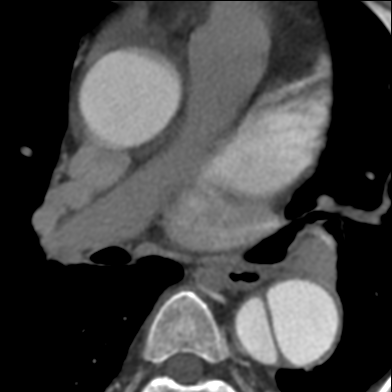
CT angiography of the chest, axial slice.
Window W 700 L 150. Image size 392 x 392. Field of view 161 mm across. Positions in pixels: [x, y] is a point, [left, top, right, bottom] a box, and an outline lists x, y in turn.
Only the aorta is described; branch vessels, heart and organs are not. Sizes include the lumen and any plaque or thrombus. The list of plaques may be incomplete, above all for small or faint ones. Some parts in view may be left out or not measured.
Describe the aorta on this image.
[{"segment": "ascending aorta", "location": "[81, 54, 178, 144]", "finding": "borderline calibre; not dissected or narrowed", "size": "diameter about 38 mm"},
{"segment": "descending aorta", "location": "[236, 277, 339, 367]", "finding": "dissected and aneurysmal", "size": "42 x 36 mm", "true lumen": "outline [253, 296, 257, 296, 266, 308, 269, 326, 272, 327, 280, 350, 275, 364, 265, 364, 260, 359, 236, 323, 239, 308], along the right wall", "false lumen": "[305, 320], along the left wall, near 360 HU"}]
The ascending aorta is spared here and on the rest of the scan: Stanford type B.